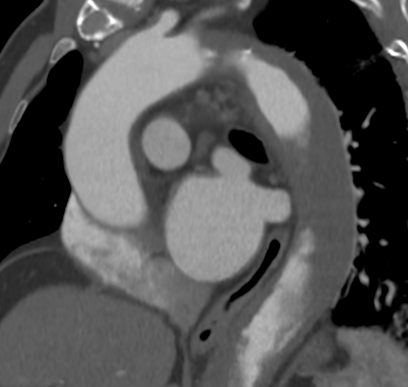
Oblique sagittal (candy-cane) CT angiogram reformat of the thoracic aorta.
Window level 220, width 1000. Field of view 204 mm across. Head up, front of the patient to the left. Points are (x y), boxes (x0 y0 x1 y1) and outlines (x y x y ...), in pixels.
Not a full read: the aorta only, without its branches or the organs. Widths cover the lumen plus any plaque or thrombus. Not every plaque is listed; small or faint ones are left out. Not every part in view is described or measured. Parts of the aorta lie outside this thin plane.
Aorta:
Aorta from the ascending part to the arch outline (152 23 174 23 177 34 182 33 195 75 186 83 189 89 157 99 138 113 144 121 136 131 142 141 137 147 144 158 141 164 77 164 76 159 66 159 66 137 77 101 125 41 111 38 130 38): no dissection or stenosis seen; the true width is hard to judge on this cut, up to about 34 mm wide on this picture. Non-calcified plaque or thrombus: outline (135 120 143 121 142 124 136 126 138 128 136 131 140 134 142 141 137 147 138 154 143 158 140 164 77 163 78 160 129 160 131 156 128 135); (180 90).
Aorta from the arch to the diaphragm outline (190 23 245 33 237 39 262 40 291 55 327 94 349 155 353 259 336 296 265 386 196 386 213 348 289 259 294 183 238 82 192 82 194 65 176 27): non-enhancing wall thickening beside a narrowed lumen, greatest width here about 33 mm. Lumen: outline (307 231 311 248 300 256 306 273 300 292 291 292 288 298 286 314 292 319 279 335 273 332 269 337 263 349 268 350 271 343 274 348 261 358 253 385 243 386 238 359 246 354 248 338 243 331 275 289); outline (249 53 273 68 283 70 304 98 309 118 298 136 286 137 277 134 260 109 256 96 250 89 246 74 237 66 238 63 243 63 248 58). Wall thickening: outline (277 276 279 279 274 289 242 331 247 339 244 348 237 353 242 386 196 386 213 356 213 349 230 334 229 328 250 301 256 299 257 291 267 288); (331 205).
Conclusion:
Non-enhancing wall thickening of the aortic arch and descending aorta. Non-calcified plaque or thrombus.